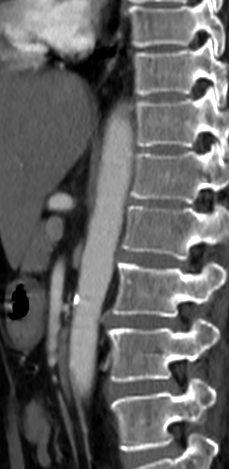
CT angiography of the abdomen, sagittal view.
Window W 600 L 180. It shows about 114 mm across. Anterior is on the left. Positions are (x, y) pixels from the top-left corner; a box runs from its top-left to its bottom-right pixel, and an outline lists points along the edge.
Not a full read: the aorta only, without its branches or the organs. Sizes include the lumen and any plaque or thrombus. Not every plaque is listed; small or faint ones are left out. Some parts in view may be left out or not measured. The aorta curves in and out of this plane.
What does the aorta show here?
Aorta from the diaphragm to the abdominal part outline (113, 115) (128, 120) (133, 155) (110, 279) (96, 322) (92, 374) (88, 389) (79, 392) (69, 365) (74, 297) (79, 288) (82, 255) (94, 215) (103, 147): not aneurysmal, dissected or narrowed, cut off-center by this plane. Wall calcification: (76, 299).